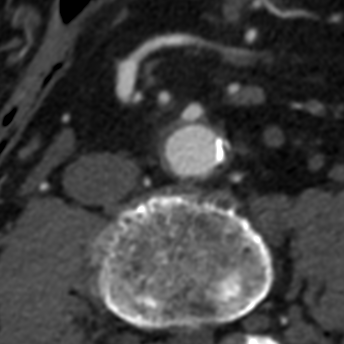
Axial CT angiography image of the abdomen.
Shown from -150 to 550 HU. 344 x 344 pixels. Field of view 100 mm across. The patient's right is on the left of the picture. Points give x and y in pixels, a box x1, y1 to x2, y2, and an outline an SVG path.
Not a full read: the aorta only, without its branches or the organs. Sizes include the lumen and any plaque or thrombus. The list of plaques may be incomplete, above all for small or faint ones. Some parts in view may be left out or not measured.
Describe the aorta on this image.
Abdominal aorta x1=156 y1=114 x2=231 y2=189: wall thickened by plaque or thrombus, with at most mild narrowing of the lumen, diameter about 22 mm. Lumen: outline M191 123L216 135L215 165L205 175H179L165 156L167 140Z, 50% of the cross-section, about 310 HU. Non-calcified plaque or thrombus: (x=193, y=182), about 50 HU. Calcified plaque: (x=220, y=152), on the left side.